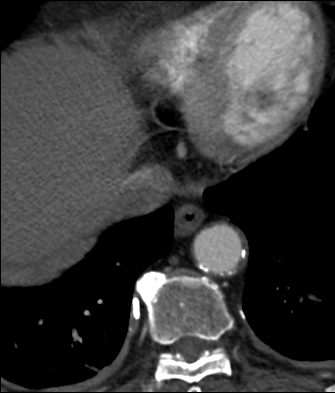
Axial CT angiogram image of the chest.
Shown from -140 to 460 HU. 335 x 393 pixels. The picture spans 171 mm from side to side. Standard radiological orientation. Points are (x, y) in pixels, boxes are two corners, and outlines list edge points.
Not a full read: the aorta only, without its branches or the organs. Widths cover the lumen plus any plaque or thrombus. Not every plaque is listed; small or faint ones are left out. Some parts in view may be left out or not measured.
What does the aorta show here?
Descending thoracic aorta: (195, 225)-(245, 275)
- finding: single lumen, without aneurysm or stenosis
- size: 27 x 26 mm
- non-calcified wall material: (239, 263), on the left posterior side; (242, 241), on the left anterior side
- wall calcification: (243, 252), on the left side